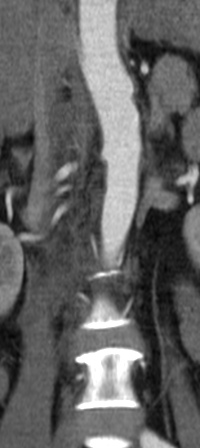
Coronal CT angiogram reformat of the abdominal aorta.
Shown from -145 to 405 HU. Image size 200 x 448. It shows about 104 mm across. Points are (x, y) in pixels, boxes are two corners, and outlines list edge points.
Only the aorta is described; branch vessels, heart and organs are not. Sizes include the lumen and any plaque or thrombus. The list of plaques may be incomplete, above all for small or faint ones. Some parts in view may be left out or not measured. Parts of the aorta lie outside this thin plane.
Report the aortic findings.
[{"segment": "aorta from the descending thoracic part to the abdominal part", "location": "outline (80, 0) (116, 0) (115, 47) (132, 83) (132, 104) (138, 114) (140, 149) (135, 204) (115, 256) (116, 262) (106, 259) (102, 240) (101, 221) (110, 162) (102, 158) (104, 131) (80, 61)", "finding": "no aneurysm, dissection or stenosis", "size": "up to about 21 mm wide on this picture"}]